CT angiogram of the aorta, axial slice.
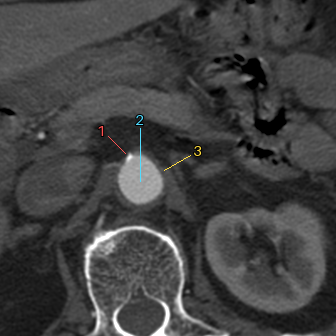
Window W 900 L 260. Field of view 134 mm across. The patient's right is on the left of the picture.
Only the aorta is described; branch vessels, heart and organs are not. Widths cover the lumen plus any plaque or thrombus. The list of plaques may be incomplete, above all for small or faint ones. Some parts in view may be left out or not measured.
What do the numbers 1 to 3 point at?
1. Calcified plaque in the aorta.
2. Lumen of the aorta.
3. Non-calcified plaque or thrombus in the aorta.
No aneurysm, dissection or stenosis here. Atherosclerosis, with calcified and non-calcified wall material.